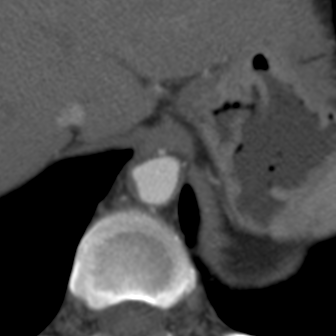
CT angiogram of the aorta, axial slice.
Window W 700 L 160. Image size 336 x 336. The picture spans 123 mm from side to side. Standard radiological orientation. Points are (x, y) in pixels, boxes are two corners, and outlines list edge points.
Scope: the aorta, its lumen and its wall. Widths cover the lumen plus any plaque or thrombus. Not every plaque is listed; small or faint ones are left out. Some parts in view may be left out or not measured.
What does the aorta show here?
Aorta: outline (160, 158) (173, 160) (182, 172) (182, 184) (175, 197) (166, 202) (136, 199) (130, 189) (130, 169)
- finding: no aneurysm, dissection or stenosis
- size: measuring 20 by 16 mm
- lumen: outline (160, 158) (169, 158) (177, 164) (175, 186) (163, 201) (144, 201) (139, 194) (134, 169)
- non-calcified wall material: (135, 190), on the right side, about 60 HU